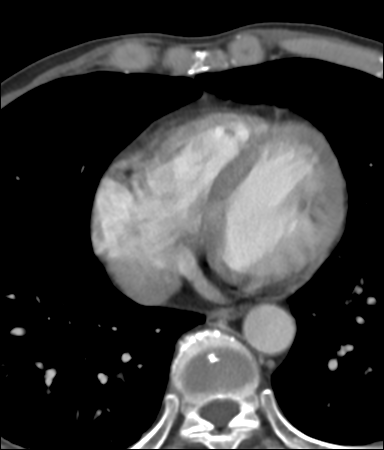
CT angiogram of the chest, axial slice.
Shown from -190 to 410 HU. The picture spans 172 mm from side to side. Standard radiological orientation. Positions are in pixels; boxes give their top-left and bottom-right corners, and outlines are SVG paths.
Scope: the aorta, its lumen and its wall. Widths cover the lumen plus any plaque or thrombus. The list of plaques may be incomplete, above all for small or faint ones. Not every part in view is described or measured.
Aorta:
Descending thoracic aorta x1=245 y1=306 x2=291 y2=353: single lumen, without aneurysm or stenosis, about 21 mm across.
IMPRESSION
No aneurysm, dissection or stenosis here.